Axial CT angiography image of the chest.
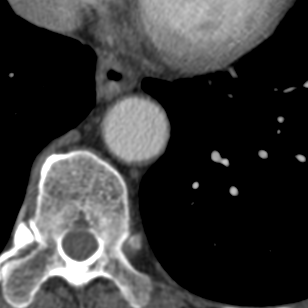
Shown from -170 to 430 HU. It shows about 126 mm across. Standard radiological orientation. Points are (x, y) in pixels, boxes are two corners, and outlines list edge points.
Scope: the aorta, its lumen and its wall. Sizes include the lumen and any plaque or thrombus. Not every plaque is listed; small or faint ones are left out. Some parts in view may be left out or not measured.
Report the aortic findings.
Descending aorta (104, 97)-(165, 163): no aneurysm, dissection or stenosis, diameter about 26 mm.